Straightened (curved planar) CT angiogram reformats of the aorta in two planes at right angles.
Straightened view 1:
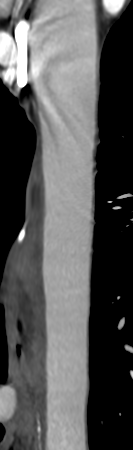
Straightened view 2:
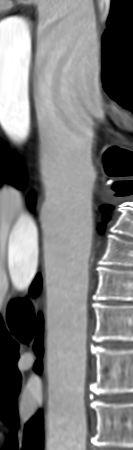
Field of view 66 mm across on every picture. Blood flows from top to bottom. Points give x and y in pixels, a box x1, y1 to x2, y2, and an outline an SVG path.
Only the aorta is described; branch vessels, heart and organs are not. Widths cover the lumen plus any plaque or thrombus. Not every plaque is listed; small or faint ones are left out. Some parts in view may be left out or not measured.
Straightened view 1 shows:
Aorta from the ascending part to the descending thoracic part: x1=32 y1=0 x2=96 y2=449
- finding: no aneurysm, dissection or stenosis
- size: greatest width here about 32 mm
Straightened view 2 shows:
Aorta from the ascending part to the descending thoracic part: x1=30 y1=0 x2=102 y2=449
- finding: no aneurysm, dissection or stenosis
- size: up to about 32 mm wide on this picture
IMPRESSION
No aneurysm, dissection or stenosis here.